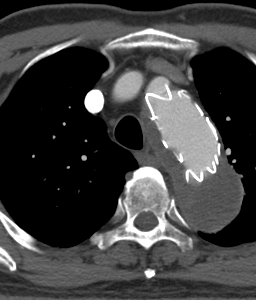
CT angiogram of the upper chest, axial slice.
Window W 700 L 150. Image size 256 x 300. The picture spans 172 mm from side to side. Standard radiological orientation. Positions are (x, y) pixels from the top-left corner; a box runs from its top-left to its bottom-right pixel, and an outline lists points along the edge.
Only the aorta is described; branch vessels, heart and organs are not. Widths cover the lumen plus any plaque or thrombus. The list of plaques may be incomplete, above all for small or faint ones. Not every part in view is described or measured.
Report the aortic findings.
Aortic arch outline (156, 77) (164, 77) (172, 89) (182, 94) (187, 94) (206, 113) (220, 138) (223, 156) (238, 179) (241, 188) (241, 202) (239, 208) (231, 220) (220, 228) (204, 230) (191, 225) (184, 219) (178, 206) (171, 178) (147, 139) (143, 128) (142, 106) (147, 98) (147, 87): dissected segment, cut lengthwise, about 43 mm wide. True lumen: outline (156, 77) (166, 79) (163, 91) (169, 98) (172, 90) (180, 97) (187, 94) (216, 137) (218, 152) (211, 167) (205, 168) (206, 175) (186, 169) (183, 156) (162, 141) (160, 123) (154, 122) (160, 117) (150, 98) (163, 97) (147, 90). Non-calcified wall material: outline (144, 102) (149, 111) (147, 116) (159, 130) (161, 142) (177, 154) (176, 159) (185, 168) (182, 175) (190, 183) (199, 185) (204, 177) (213, 173) (222, 144) (223, 156) (241, 188) (239, 208) (224, 226) (204, 230) (191, 225) (182, 216) (170, 175) (143, 128), near 30 HU. A ring of very dense spots lines the wall, from a stent or heavy calcification.